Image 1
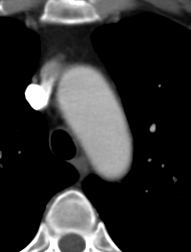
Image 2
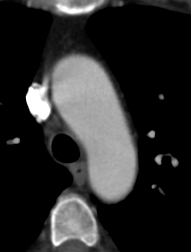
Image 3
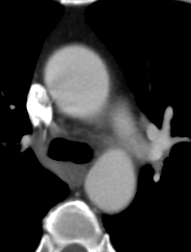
Consecutive axial CT angiogram images running from head to feet.
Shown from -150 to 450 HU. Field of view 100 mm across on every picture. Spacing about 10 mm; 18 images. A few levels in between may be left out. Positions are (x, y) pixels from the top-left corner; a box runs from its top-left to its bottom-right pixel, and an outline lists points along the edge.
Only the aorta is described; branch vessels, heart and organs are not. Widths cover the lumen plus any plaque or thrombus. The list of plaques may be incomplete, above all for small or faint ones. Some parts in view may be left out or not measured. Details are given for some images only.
Image 2. Aortic arch outline (69, 58) (91, 60) (104, 73) (116, 96) (123, 122) (134, 149) (135, 166) (131, 184) (122, 195) (115, 199) (107, 199) (95, 190) (88, 169) (86, 147) (64, 119) (53, 99) (55, 69) (62, 61): no aneurysm, dissection or stenosis, cut lengthwise, about 29 mm wide.
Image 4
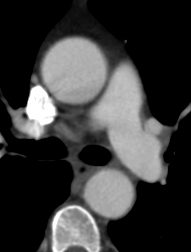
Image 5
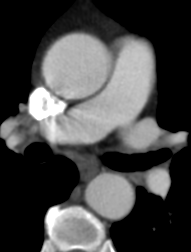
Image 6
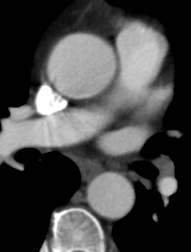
Image 6. Ascending aorta (49, 35)-(114, 96): not aneurysmal, dissected or narrowed, diameter about 34 mm. Descending aorta (88, 173)-(132, 216): single lumen, without aneurysm or stenosis, 24 x 22 mm.
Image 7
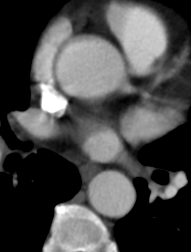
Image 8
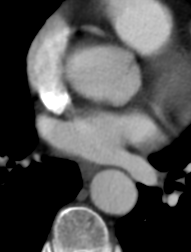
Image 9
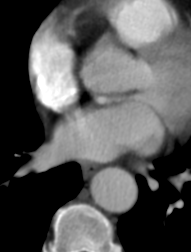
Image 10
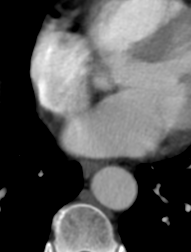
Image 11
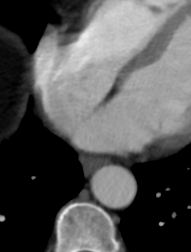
Image 11. Descending aorta (94, 166)-(134, 206): not aneurysmal, dissected or narrowed, about 22 mm across.
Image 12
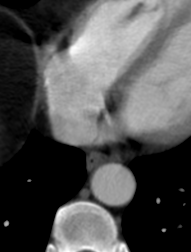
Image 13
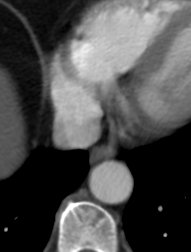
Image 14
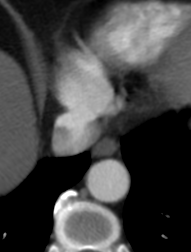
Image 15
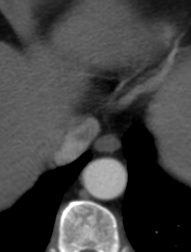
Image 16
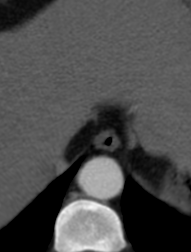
Image 14. Descending aorta (88, 160)-(127, 200): single lumen, without aneurysm or stenosis, measuring 22 by 21 mm.
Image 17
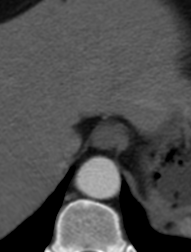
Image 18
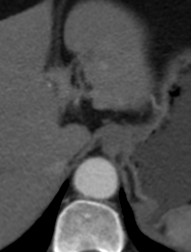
Image 17. Aorta (77, 159)-(118, 197): no aneurysm, dissection or stenosis, diameter about 21 mm.
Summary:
No aneurysm, dissection or stenosis on these images.